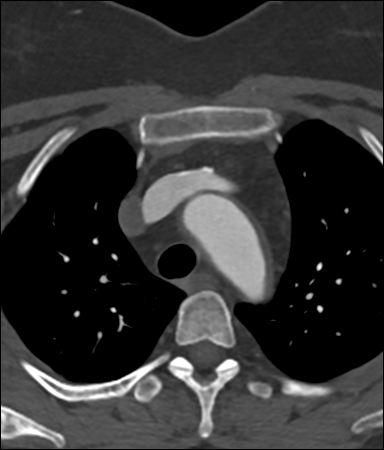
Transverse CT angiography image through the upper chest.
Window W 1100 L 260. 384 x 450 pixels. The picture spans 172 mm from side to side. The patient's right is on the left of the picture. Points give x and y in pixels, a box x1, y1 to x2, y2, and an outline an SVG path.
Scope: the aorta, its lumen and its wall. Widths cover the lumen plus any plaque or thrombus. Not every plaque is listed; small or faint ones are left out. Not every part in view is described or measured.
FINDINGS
Aortic arch outline M200 195H216L230 201L246 217L254 230L264 262L263 291L259 297L248 296L228 278L216 266L201 242L186 227L185 208Z: unremarkable, seen along its length, about 23 mm in width. Lumen: near 450 HU.
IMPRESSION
Normal aorta here.